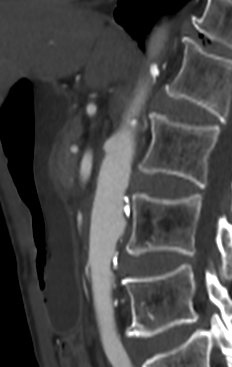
Sagittal CT angiography reformat of the abdominal aorta.
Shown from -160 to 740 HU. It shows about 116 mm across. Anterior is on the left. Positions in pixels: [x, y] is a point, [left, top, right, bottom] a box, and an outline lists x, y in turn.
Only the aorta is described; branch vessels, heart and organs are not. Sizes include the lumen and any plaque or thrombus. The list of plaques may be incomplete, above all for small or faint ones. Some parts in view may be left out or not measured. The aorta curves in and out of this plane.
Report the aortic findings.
[{"segment": "abdominal aorta", "location": "outline [140, 90, 145, 92, 135, 114, 123, 192, 129, 213, 114, 247, 120, 268, 112, 323, 122, 348, 105, 348, 89, 265, 91, 216, 105, 144, 127, 123]", "finding": "no aneurysm, dissection or stenosis", "size": "up to about 17 mm wide on this picture", "wall calcification": "[115, 261]; [127, 209]"}]